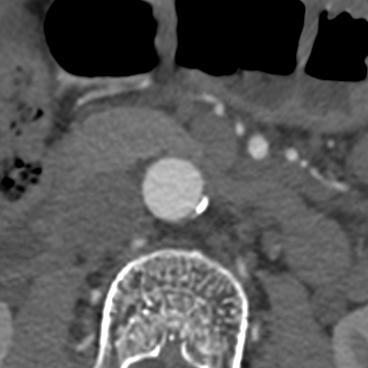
Transverse CT angiography image through the abdomen.
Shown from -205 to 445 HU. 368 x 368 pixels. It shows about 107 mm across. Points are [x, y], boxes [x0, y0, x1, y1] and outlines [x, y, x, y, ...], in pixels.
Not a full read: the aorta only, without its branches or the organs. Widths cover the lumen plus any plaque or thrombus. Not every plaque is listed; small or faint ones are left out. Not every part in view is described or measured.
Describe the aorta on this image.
Abdominal aorta [144, 158, 207, 217]: no aneurysm, dissection or stenosis, measuring 20 by 18 mm. Calcified plaque: [201, 207], along the left posterior wall.